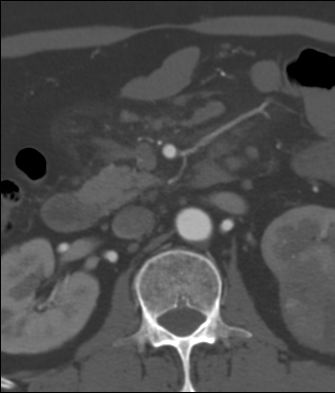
CT angiogram of the abdomen, axial slice.
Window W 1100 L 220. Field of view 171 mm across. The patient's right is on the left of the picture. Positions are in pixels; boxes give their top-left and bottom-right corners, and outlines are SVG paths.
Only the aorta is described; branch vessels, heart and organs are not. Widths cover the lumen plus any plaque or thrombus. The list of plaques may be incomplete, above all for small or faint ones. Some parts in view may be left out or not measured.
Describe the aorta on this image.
Abdominal aorta: x1=177 y1=208 x2=213 y2=244
- finding: single lumen, without aneurysm or stenosis
- size: short axis about 18 mm (oblique cut)
- patent lumen: near 430 HU
- non-calcified wall material: (x=201, y=242), on the left posterior side, near 70 HU